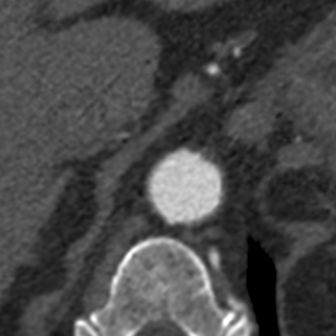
CT angiogram of the aorta, axial slice.
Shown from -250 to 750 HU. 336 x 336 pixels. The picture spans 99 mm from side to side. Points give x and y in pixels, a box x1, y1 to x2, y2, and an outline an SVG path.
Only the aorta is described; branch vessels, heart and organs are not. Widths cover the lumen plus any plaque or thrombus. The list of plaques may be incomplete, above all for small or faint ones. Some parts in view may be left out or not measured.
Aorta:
Aorta x1=150 y1=150 x2=222 y2=224: not aneurysmal, dissected or narrowed, measuring 22 by 22 mm.
Impression:
No aneurysm, dissection or stenosis here.